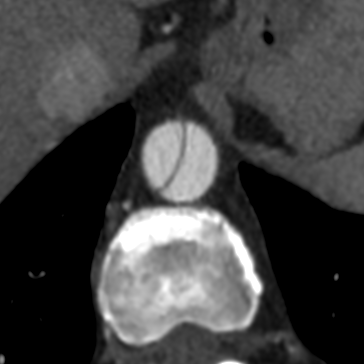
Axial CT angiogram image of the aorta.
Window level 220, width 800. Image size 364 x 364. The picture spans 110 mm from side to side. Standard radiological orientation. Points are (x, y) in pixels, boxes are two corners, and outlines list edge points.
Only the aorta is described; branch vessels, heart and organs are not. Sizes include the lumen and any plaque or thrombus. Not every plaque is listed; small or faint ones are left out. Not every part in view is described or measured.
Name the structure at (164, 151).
True lumen of the aorta.
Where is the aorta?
(142, 121)-(216, 206).
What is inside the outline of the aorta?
True lumen: outline (167, 121) (188, 125) (183, 161) (167, 186) (160, 190) (153, 188) (144, 174) (142, 148) (146, 137), along the right anterior wall. False lumen: (195, 174), along the left posterior wall, about 400 HU.
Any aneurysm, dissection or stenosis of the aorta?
Dissected, with a true and a false lumen.
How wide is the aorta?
26 x 23 mm.